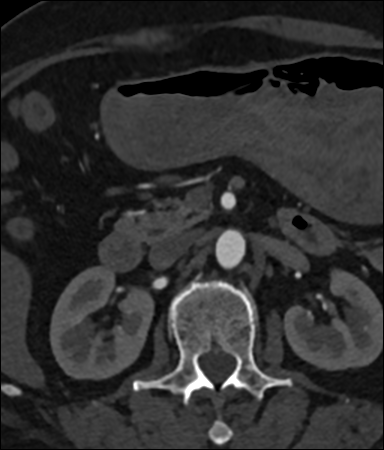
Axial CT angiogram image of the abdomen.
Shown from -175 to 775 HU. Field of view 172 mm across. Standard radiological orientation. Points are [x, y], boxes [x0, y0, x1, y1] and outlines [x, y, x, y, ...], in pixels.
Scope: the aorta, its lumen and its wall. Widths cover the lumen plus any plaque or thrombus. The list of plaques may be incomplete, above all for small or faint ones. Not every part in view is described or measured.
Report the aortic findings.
Abdominal aorta: [216, 230, 245, 267]
- finding: normal
- size: short axis about 13 mm (oblique cut)